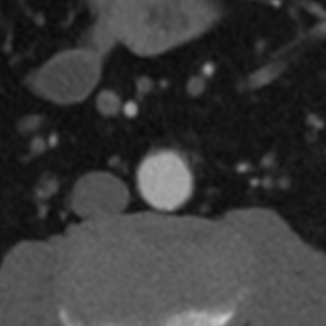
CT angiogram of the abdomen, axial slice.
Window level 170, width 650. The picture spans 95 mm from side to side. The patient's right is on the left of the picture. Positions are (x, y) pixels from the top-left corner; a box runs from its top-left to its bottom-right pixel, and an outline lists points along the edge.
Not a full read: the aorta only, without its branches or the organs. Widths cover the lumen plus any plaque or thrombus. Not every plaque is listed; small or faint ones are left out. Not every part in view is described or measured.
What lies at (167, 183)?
Patent lumen of the abdominal aorta.
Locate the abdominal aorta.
Outline (160, 155) (173, 155) (189, 176) (187, 194) (173, 206) (156, 206) (142, 190) (140, 168) (151, 157).
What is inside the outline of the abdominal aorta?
Patent lumen: near 250 HU.
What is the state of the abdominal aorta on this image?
Not aneurysmal, dissected or narrowed.
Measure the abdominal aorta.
Measuring 16 by 14 mm.